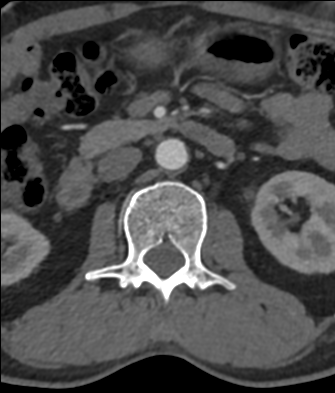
CT angiography of the abdomen, axial slice.
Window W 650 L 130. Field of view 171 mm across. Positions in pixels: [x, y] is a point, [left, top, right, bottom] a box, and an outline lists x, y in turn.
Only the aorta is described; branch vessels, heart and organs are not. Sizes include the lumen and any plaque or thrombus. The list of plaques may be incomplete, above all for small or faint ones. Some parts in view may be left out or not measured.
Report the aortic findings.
Abdominal aorta: outline [168, 140, 177, 140, 184, 148, 186, 165, 180, 172, 166, 171, 157, 160, 157, 148]
- finding: no aneurysm, dissection or stenosis
- size: 18 x 15 mm